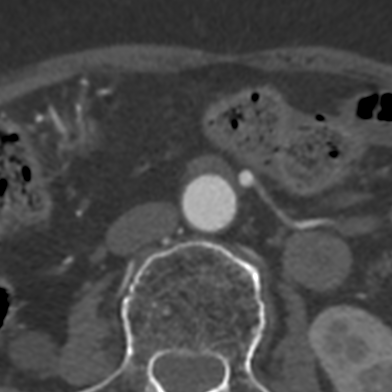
Axial CT angiography image of the abdomen.
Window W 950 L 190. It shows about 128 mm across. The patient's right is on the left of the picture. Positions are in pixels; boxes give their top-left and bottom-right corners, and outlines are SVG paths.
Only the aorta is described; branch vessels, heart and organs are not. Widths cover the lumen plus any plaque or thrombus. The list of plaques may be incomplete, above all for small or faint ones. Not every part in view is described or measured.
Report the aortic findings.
Abdominal aorta x1=184 y1=177 x2=234 y2=229: not aneurysmal, dissected or narrowed, measuring 18 by 17 mm.